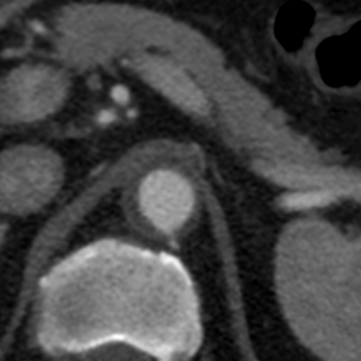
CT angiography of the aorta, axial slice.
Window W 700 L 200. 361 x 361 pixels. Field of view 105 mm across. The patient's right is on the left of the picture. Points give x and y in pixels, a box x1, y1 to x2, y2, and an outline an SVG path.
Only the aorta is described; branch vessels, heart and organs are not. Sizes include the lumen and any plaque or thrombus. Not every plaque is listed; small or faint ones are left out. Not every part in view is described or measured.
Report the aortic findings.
Aorta x1=123 y1=169 x2=200 y2=235: single lumen, without aneurysm or stenosis, 24 x 20 mm. Contrast-filled lumen: outline M159 169L179 174L189 182L193 193L189 216L170 233L161 231L139 207V186Z. Non-calcified plaque or thrombus: (x=136, y=219), along the right wall; (x=191, y=221), on the left posterior side.